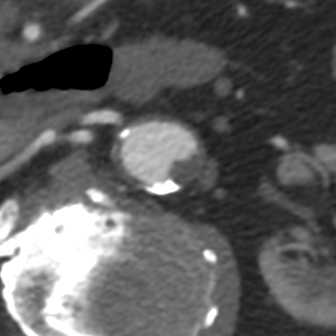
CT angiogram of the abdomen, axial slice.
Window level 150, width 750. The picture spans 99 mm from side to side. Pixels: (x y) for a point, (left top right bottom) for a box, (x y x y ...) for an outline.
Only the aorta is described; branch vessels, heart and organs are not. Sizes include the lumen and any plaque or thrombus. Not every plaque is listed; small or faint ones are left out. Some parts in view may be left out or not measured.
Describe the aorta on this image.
Abdominal aorta (114 121 202 194): single lumen, without aneurysm or stenosis, about 22 mm wide, cut at a slant. Lumen: outline (155 122 172 123 186 130 193 137 195 150 185 158 174 158 164 178 158 176 148 182 126 167 121 149 123 140 132 135 131 127), about 310 HU. Non-calcified plaque or thrombus: outline (118 140 122 142 122 162 139 179 137 183 129 181 114 162 114 144), along the right wall; outline (198 144 202 146 200 168 188 183 177 183 174 176 167 175 171 162 186 159), along the left wall. Wall calcification: (125 133), on the right anterior side; (171 187), on the posterior side.